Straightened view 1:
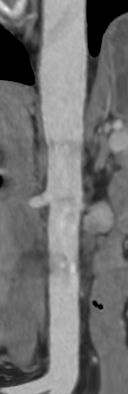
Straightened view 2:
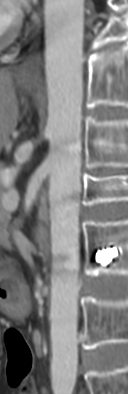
Straightened (curved planar) CT angiogram reformats of the aorta in two planes at right angles.
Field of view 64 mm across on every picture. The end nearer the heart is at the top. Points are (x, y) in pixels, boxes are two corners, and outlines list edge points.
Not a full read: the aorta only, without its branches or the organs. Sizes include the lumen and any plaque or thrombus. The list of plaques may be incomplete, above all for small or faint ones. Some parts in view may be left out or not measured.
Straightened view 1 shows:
Aorta from the descending thoracic part to the abdominal part: (33, 0)-(86, 393)
- finding: single lumen, without aneurysm or stenosis
- size: up to about 22 mm wide on this picture
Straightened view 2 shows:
Aorta from the descending thoracic part to the abdominal part: (44, 0)-(83, 393)
- finding: single lumen, without aneurysm or stenosis
- size: up to about 18 mm wide on this picture
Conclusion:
No aneurysm, dissection or stenosis here.